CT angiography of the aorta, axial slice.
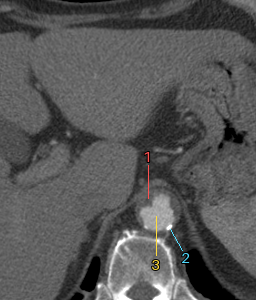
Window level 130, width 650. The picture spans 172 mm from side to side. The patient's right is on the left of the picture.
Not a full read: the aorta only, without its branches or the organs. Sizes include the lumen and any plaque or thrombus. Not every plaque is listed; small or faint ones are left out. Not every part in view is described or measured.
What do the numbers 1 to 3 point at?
1. Non-calcified plaque or thrombus in the aorta.
2. Wall calcification in the aorta.
3. Contrast-filled lumen of the aorta.
No aneurysm, dissection or stenosis here. Atherosclerosis, with calcified and non-calcified wall material.